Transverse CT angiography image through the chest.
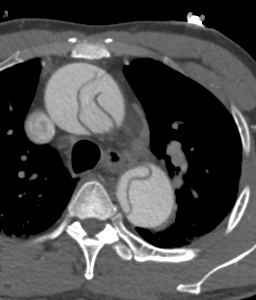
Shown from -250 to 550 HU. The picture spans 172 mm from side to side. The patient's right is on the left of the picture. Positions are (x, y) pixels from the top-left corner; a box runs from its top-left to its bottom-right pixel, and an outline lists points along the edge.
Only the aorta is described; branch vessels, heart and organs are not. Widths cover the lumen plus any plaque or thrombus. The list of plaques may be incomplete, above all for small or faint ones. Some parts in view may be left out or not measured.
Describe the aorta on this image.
Ascending aorta outline (78, 63) (88, 64) (101, 69) (111, 78) (119, 91) (122, 99) (121, 119) (118, 123) (110, 125) (105, 130) (90, 131) (87, 133) (72, 132) (60, 126) (48, 112) (46, 91) (49, 81) (59, 69): dissected, with a true and a false lumen, short axis about 46 mm (oblique cut). True lumen: outline (88, 98) (92, 98) (95, 105) (110, 120) (111, 125) (106, 129) (93, 131) (83, 118) (81, 114) (81, 104), on the left posterior side, about 270 HU. False lumen: (62, 96), around most of the circumference, near 290 HU.
Descending aorta outline (150, 166) (154, 166) (161, 171) (167, 179) (171, 190) (172, 204) (169, 214) (162, 222) (153, 226) (143, 226) (133, 223) (127, 217) (117, 196) (117, 192) (121, 178) (126, 172) (139, 167) (147, 168): dissection, about 36 mm wide, cut at a slant. True lumen: outline (139, 167) (146, 168) (148, 173) (143, 176) (135, 175) (128, 179) (125, 197) (129, 210) (126, 212) (117, 196) (118, 186) (122, 176) (126, 172), along the right anterior wall. False lumen: outline (151, 166) (161, 171) (167, 179) (171, 190) (172, 204) (169, 214) (162, 222) (153, 226) (143, 226) (133, 223) (127, 217) (132, 211) (132, 204) (129, 198) (129, 186) (133, 180) (147, 180) (153, 172), about 310 HU.
The ascending aorta is involved: Stanford type A.